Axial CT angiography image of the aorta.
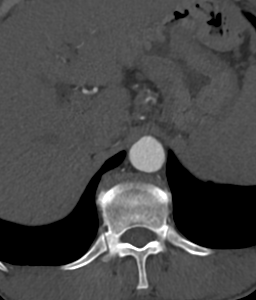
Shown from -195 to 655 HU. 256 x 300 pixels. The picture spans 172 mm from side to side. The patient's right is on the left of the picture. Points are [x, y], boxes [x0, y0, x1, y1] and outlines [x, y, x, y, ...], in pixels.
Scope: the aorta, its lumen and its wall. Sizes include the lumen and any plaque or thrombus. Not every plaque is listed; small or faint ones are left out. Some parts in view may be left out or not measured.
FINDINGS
Aorta [129, 136, 164, 171]: not aneurysmal, dissected or narrowed, 24 x 23 mm.
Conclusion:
No aneurysm, dissection or stenosis here.